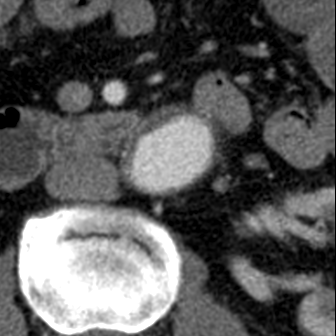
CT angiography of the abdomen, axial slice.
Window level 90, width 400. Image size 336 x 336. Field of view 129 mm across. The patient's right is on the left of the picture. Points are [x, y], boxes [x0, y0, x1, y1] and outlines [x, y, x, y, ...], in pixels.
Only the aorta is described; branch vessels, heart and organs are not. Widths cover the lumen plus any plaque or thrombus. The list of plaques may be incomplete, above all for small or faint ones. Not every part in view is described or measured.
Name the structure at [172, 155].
Lumen of the abdominal aorta.
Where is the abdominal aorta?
[124, 104, 218, 192].
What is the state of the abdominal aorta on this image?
Aneurysmal dilatation.
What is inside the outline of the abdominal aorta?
Lumen: outline [183, 115, 199, 118, 206, 125, 212, 138, 211, 161, 191, 182, 179, 188, 153, 191, 140, 187, 134, 182, 136, 178, 131, 176, 131, 160, 138, 139]. Non-calcified wall material: outline [171, 104, 192, 104, 213, 124, 218, 136, 217, 160, 213, 162, 211, 159, 214, 139, 207, 125, 199, 117, 183, 114, 171, 117, 167, 123, 141, 135, 131, 156, 130, 169, 125, 169, 124, 146, 127, 140, 150, 117], along the anterior wall.
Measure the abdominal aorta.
Short axis about 31 mm (oblique cut).